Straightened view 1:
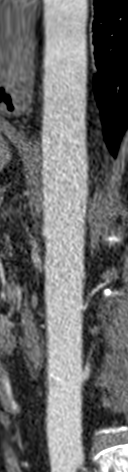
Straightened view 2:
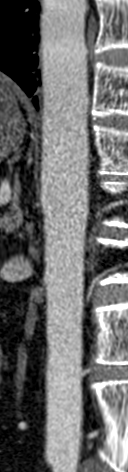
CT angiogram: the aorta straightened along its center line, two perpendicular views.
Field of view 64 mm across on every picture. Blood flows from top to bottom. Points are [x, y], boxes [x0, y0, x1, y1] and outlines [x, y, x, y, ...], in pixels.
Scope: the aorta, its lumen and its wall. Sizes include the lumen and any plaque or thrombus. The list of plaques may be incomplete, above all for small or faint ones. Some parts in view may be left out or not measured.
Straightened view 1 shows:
Aorta from the descending thoracic part to the abdominal part: [42, 0, 87, 471]
- finding: no aneurysm, dissection or stenosis
- size: up to about 22 mm wide on this picture
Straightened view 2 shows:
Aorta from the descending thoracic part to the abdominal part: [41, 0, 88, 471]
- finding: no aneurysm, dissection or stenosis
- size: greatest width here about 23 mm
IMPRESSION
No aneurysm, dissection or stenosis here.